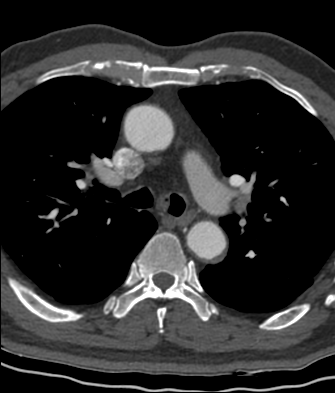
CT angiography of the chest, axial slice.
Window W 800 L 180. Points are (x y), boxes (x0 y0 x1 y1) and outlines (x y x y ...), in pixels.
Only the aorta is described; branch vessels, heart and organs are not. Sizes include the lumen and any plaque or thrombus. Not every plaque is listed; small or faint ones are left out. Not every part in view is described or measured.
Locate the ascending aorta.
(126 106 172 150).
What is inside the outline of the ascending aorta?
Patent lumen: about 340 HU.
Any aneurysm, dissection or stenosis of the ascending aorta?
Single lumen, without aneurysm or stenosis.
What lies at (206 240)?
Patent lumen of the descending aorta.
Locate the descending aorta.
(187 223 226 261).
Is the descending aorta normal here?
No aneurysm, dissection or stenosis.
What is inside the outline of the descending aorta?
Patent lumen: near 340 HU. Non-calcified plaque or thrombus: outline (225 247 226 250 223 256 216 261 204 261 200 258 210 259 219 254), along the left posterior wall, near 70 HU.